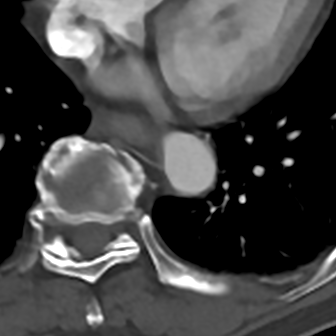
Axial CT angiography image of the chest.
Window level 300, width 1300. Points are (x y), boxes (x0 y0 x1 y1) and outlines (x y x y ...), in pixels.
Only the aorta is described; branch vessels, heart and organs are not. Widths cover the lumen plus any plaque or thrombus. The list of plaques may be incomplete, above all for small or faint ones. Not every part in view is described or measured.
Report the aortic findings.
Descending aorta (165 134 215 193): single lumen, without aneurysm or stenosis.